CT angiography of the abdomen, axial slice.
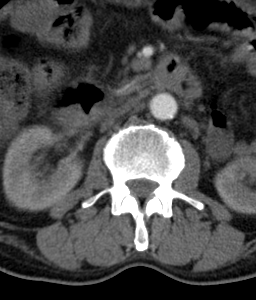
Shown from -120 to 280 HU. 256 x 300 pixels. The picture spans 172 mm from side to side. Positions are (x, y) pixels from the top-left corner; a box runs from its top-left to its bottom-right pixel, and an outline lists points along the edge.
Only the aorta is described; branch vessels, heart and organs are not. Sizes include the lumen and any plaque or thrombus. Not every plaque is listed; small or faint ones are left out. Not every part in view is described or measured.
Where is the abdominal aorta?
Outline (161, 94) (171, 97) (174, 101) (175, 110) (171, 117) (161, 118) (156, 116) (152, 111) (153, 99).
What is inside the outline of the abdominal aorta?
Contrast-filled lumen: about 190 HU.
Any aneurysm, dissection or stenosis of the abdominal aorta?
No aneurysm, dissection or stenosis.
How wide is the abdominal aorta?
Measuring 17 by 16 mm.